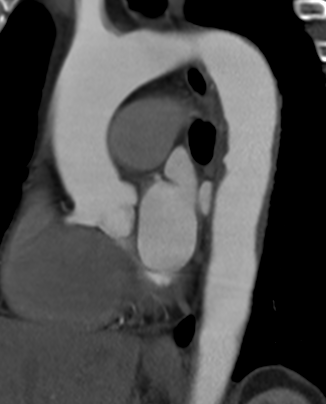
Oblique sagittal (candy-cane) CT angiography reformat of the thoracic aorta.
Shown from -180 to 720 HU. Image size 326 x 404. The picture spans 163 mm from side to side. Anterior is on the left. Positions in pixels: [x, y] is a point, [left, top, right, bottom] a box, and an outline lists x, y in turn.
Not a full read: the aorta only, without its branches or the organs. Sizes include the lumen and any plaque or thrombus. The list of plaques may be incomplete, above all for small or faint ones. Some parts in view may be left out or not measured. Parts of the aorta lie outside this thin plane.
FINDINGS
Aorta from the ascending part to the diaphragm [55, 31, 278, 403]: no aneurysm, dissection or stenosis, greatest width here about 34 mm. Non-calcified plaque or thrombus: [224, 171]; [257, 232]; [274, 142].
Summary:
No aneurysm, dissection or stenosis here. Atherosclerosis, with non-calcified plaque or thrombus.